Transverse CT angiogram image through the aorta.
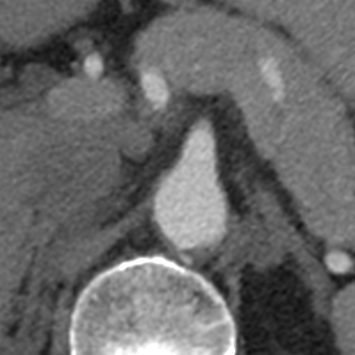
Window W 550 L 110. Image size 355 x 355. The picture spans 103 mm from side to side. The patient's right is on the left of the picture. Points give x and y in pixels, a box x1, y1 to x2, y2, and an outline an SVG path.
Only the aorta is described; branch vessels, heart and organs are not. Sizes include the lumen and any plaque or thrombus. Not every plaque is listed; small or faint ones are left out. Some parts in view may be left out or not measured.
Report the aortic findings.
Aorta outline M175 170H191L210 180L222 203V229L189 248H180L163 231L156 215V196Z: not aneurysmal, dissected or narrowed, about 21 mm across. Contrast-filled lumen: about 230 HU.